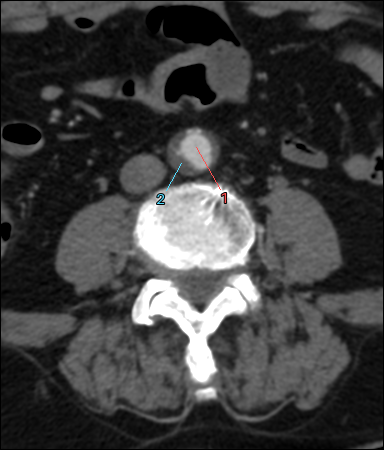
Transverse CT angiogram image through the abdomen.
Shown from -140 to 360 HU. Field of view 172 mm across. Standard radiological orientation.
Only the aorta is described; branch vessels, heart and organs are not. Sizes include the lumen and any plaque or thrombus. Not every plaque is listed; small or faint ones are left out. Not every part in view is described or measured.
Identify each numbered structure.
1. Patent lumen of the abdominal aorta.
2. Non-calcified wall material in the abdominal aorta.
No aneurysm, dissection or stenosis here. Non-calcified plaque or thrombus.